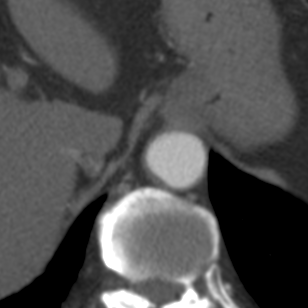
Transverse CT angiography image through the aorta.
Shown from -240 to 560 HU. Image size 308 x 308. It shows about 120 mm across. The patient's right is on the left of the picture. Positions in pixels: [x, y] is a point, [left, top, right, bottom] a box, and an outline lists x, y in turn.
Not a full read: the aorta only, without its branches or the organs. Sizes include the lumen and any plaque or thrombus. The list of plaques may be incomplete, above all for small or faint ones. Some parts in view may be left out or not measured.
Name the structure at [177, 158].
Contrast-filled lumen of the aorta.
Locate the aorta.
[145, 132, 204, 188].
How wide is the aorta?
About 23 mm across.
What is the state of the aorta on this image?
Not aneurysmal, dissected or narrowed.
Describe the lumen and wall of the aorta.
Contrast-filled lumen: about 320 HU.